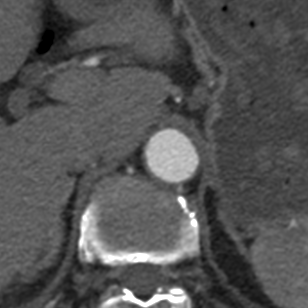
CT angiogram of the aorta, axial slice.
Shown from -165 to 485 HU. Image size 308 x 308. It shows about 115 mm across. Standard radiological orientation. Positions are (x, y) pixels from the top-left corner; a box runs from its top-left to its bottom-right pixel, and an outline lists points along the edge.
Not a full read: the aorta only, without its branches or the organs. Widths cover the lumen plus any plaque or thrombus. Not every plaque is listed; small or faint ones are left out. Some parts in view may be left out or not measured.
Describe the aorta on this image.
Aorta (148, 130)-(196, 181): single lumen, without aneurysm or stenosis, 20 x 18 mm.